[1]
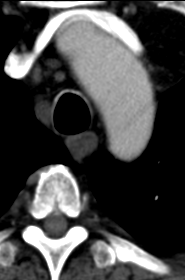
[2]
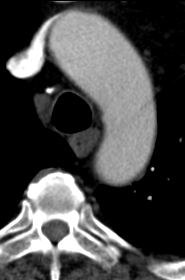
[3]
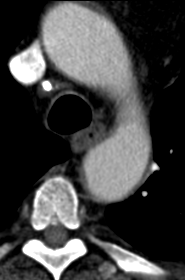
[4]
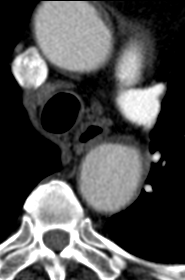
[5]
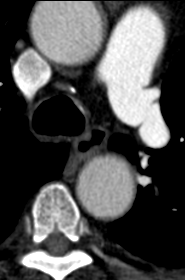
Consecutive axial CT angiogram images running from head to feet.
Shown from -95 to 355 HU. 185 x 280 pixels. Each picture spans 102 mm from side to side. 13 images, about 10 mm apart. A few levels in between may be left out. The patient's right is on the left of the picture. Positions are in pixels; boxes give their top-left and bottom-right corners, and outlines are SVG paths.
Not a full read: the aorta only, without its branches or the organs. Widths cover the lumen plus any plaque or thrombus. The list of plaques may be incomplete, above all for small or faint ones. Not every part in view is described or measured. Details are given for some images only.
Image 2. Aortic arch outline M70 11L99 16L116 29L138 55L149 78L155 117L150 152L144 165L131 178L121 183L108 182L97 170V154L107 136V125L103 121L102 107L63 70L56 59L55 53L50 48V34L55 23V17Z: mildly dilated, seen along its length, about 36 mm in width.
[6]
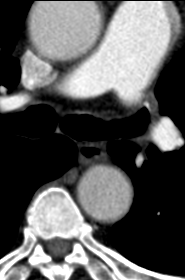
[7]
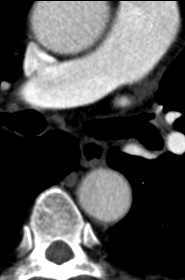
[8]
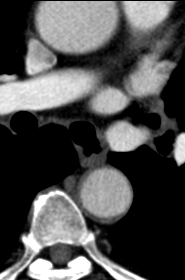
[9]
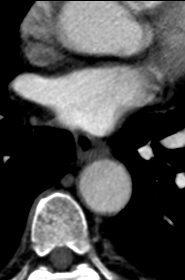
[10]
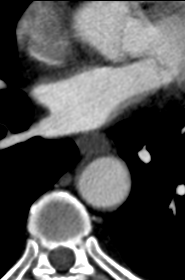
Image 8. Ascending aorta x1=36 y1=1 x2=117 y2=51: no dissection or stenosis seen; the true width is hard to judge on this cut, partly outside the picture. Descending aorta x1=81 y1=168 x2=130 y2=216: no aneurysm, dissection or stenosis, diameter about 27 mm.
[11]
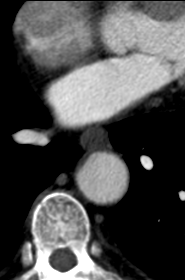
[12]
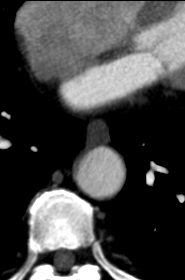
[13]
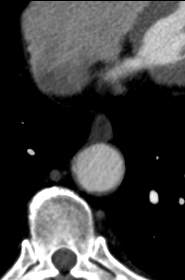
Image 11. Descending aorta x1=78 y1=153 x2=126 y2=202: no aneurysm, dissection or stenosis, 28 x 27 mm.
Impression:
Mild dilatation of the ascending aorta, aortic arch and descending aorta, seen from images 2 to 5. No dissection or stenosis on these images.